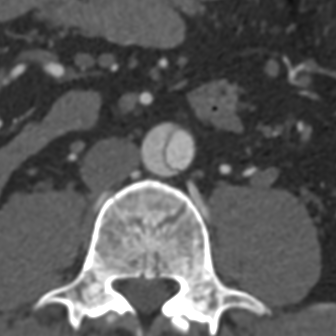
CT angiogram of the abdomen, axial slice.
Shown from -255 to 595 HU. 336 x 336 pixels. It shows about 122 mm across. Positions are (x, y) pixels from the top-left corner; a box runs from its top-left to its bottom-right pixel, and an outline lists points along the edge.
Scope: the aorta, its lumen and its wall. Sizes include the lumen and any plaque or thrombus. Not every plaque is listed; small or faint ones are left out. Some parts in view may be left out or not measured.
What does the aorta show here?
Abdominal aorta (143, 126)-(192, 175): dissected, with a true and a false lumen, 19 x 18 mm. True lumen: outline (176, 130) (184, 131) (192, 141) (192, 157) (182, 169) (172, 167) (165, 159) (165, 149), along the left wall. False lumen: (153, 149), along the right wall, about 270 HU.